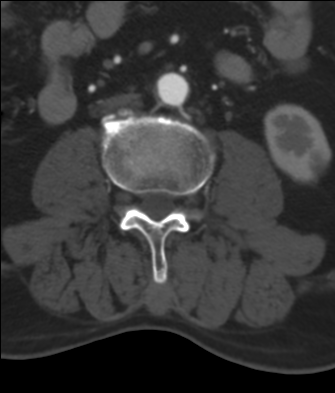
CT angiography of the abdomen, axial slice.
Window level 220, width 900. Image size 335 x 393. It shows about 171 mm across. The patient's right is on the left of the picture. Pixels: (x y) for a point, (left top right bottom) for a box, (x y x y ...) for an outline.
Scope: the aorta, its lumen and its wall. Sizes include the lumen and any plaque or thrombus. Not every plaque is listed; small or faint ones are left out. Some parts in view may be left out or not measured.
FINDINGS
Abdominal aorta (156 72 190 106): single lumen, without aneurysm or stenosis, 19 x 18 mm. Contrast-filled lumen: outline (168 73 181 76 188 86 180 106 163 101 159 95 157 81).
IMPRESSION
No aneurysm, dissection or stenosis here.